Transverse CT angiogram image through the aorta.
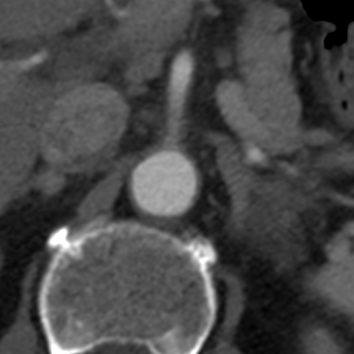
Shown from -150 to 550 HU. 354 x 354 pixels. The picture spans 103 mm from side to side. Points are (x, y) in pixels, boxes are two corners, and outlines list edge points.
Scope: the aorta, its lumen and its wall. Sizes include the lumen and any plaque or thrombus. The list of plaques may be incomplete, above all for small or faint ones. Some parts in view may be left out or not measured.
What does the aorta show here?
Aorta: (134, 153)-(195, 214)
- finding: no aneurysm, dissection or stenosis
- size: measuring 19 by 18 mm
- contrast-filled lumen: near 300 HU